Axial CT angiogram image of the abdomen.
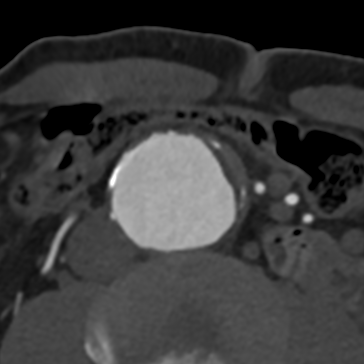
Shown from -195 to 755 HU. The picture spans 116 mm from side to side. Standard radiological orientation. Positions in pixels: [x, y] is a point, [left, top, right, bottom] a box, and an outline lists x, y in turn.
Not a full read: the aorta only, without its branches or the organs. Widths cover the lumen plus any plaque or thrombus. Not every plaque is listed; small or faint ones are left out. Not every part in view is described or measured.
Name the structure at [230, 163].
Non-calcified plaque or thrombus in the abdominal aorta.
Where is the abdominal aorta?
[107, 130, 248, 252].
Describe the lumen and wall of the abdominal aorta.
Lumen: about 420 HU. Non-calcified plaque or thrombus: outline [225, 147, 239, 158, 242, 166, 239, 180, 243, 183, 245, 203, 241, 212, 236, 211, 234, 188, 214, 153, 215, 149], on the left side. Wall calcification: [112, 181], along the right wall.
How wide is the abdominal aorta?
45 x 39 mm.
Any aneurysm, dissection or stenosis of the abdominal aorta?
Aneurysmal.